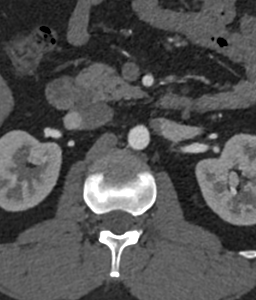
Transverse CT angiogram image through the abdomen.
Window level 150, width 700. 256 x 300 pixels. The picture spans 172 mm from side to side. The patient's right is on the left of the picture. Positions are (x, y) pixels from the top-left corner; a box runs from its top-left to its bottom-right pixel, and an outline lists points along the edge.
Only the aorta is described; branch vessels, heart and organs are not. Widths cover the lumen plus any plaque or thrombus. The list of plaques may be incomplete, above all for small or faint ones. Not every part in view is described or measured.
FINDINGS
Abdominal aorta (129, 126)-(148, 148): unremarkable, 16 x 13 mm. Contrast-filled lumen: about 310 HU.
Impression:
Normal aorta here.